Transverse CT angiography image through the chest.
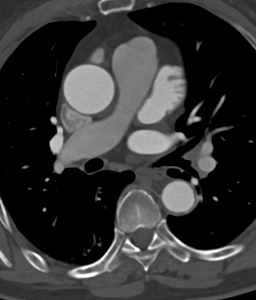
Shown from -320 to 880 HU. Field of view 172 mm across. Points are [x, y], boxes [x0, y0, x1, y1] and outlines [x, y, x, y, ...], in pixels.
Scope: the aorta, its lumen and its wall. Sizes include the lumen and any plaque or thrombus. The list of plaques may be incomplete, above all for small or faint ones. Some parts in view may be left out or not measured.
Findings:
Ascending aorta [64, 65, 113, 113]: single lumen, without aneurysm or stenosis, 34 x 32 mm. Contrast-filled lumen: about 480 HU.
Descending aorta [162, 182, 193, 211]: no aneurysm, dissection or stenosis, about 21 mm across. Contrast-filled lumen: near 460 HU.
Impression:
No aneurysm, dissection or stenosis here.